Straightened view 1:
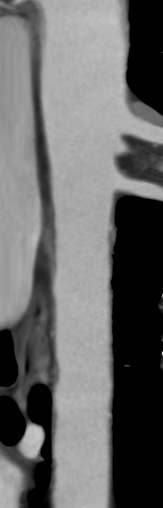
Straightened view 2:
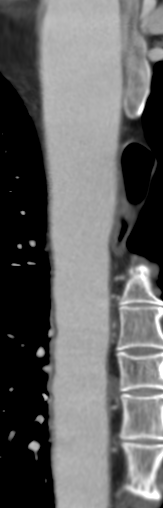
CT angiography: the aorta straightened along its center line, two perpendicular views.
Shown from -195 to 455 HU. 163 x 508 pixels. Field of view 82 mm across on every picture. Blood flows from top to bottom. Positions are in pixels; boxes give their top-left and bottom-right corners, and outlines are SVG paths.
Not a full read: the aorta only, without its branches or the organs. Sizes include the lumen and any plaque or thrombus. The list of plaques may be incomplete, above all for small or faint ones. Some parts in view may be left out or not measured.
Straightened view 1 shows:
Aorta from the ascending part to the descending thoracic part outline M40 0H117L124 102L147 123L137 134L121 132L122 150L112 156L120 176L109 198L105 234V507L56 506L59 231L42 98L47 19Z: mild dilatation in the ascending part and in the arch, greatest width here about 40 mm. Non-calcified plaque or thrombus: (x=57, y=373), near 70 HU.
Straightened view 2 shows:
Aorta from the ascending part to the descending thoracic part x1=41 y1=0 x2=121 y2=507: wider than usual in the ascending part and in the arch, up to about 40 mm wide on this picture.
IMPRESSION
Mild dilatation of the ascending aorta and aortic arch. Atherosclerosis, with non-calcified plaque or thrombus.